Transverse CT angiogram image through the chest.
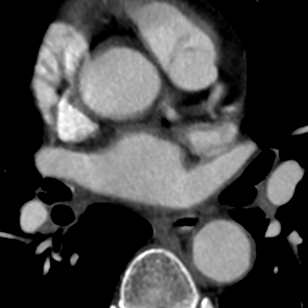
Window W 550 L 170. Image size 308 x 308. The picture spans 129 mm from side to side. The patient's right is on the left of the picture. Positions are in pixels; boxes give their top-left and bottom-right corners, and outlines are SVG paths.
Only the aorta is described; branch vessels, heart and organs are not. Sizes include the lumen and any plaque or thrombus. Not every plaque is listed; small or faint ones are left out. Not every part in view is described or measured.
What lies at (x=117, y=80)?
Lumen of the proximal ascending aorta.
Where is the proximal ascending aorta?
Outline M111 49L137 52L153 67L150 80L129 114L102 115L82 100L79 75L90 62Z.
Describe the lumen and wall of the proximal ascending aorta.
Lumen: about 270 HU.
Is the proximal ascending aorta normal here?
No aneurysm, dissection or stenosis.
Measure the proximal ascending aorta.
32 x 26 mm.
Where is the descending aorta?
Outline M212 222L233 223L251 236L256 249V263L246 275L230 280H215L194 263V238L204 226Z.
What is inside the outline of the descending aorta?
Lumen: about 250 HU. Non-calcified wall material: (x=253, y=258), on the left side, near 40 HU.
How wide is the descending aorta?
About 26 mm across.
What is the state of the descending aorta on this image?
Single lumen, without aneurysm or stenosis.